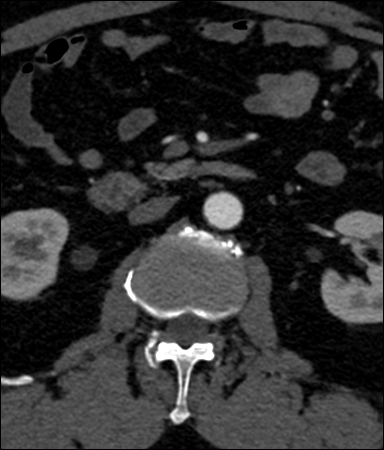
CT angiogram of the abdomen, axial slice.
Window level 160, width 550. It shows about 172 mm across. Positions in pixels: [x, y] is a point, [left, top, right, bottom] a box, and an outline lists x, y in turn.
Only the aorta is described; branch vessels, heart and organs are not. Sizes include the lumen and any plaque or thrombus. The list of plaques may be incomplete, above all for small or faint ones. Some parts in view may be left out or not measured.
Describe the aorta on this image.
Abdominal aorta [206, 194, 240, 227]: no aneurysm, dissection or stenosis, 16 x 15 mm. Lumen: near 280 HU.